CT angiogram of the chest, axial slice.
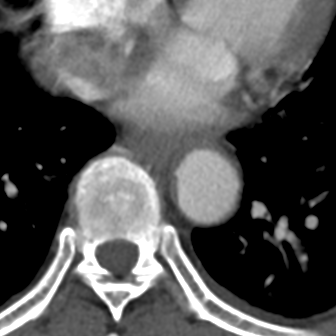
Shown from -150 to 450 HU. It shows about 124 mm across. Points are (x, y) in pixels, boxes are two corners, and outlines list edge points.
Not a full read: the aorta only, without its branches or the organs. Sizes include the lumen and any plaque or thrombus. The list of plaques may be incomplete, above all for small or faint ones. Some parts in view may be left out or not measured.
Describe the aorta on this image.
Descending aorta (173, 150)-(236, 222): single lumen, without aneurysm or stenosis, diameter about 25 mm.